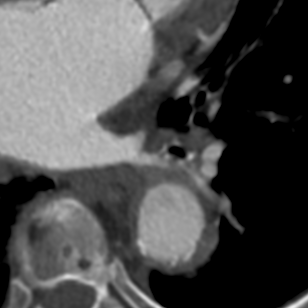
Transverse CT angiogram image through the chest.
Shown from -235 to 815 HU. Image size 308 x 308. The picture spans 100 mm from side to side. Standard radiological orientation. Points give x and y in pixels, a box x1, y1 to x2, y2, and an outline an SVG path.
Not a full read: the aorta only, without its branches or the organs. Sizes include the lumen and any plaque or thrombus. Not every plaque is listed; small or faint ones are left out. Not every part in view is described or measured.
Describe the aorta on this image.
[{"segment": "descending aorta", "location": "x1=128 y1=180 x2=217 y2=270", "finding": "no aneurysm, dissection or stenosis", "size": "diameter about 29 mm", "contrast-filled lumen": "outline M155 180L180 182L192 188L205 215L197 248L179 264L148 261L142 242L136 236L138 203L144 189Z", "non-calcified plaque or thrombus": "(x=132, y=220), on the right side; outline M208 213L217 221V234L211 251L199 263H194Z, along the left wall"}]